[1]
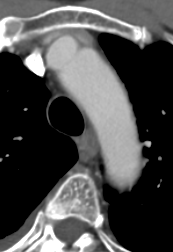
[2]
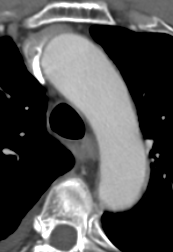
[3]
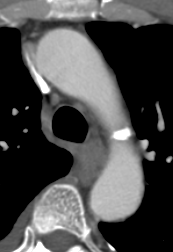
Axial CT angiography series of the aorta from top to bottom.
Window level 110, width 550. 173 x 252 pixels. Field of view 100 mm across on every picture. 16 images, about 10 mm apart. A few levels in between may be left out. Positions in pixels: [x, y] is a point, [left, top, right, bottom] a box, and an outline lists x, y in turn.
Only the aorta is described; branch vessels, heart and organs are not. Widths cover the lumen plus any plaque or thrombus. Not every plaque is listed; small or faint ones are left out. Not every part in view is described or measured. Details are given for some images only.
Image 2. Aortic arch outline [61, 33, 77, 34, 98, 48, 105, 55, 126, 87, 129, 102, 137, 122, 138, 135, 143, 143, 144, 168, 140, 193, 130, 206, 123, 209, 112, 210, 100, 205, 100, 150, 93, 128, 87, 118, 47, 78, 38, 62, 43, 44, 54, 34]: single lumen, without aneurysm or stenosis, seen along its length, about 33 mm in width.
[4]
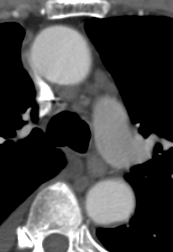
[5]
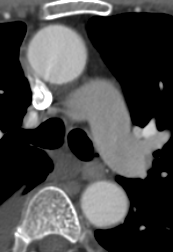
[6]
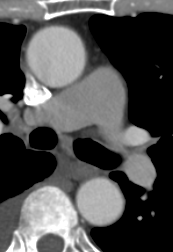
Image 5. Ascending aorta [27, 25, 85, 83]: not aneurysmal, dissected or narrowed, diameter about 34 mm. Descending aorta [81, 181, 126, 226]: not aneurysmal, dissected or narrowed, measuring 27 by 26 mm.
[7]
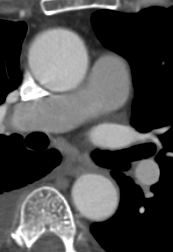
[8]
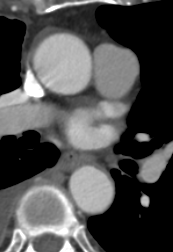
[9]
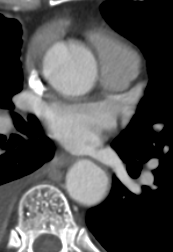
Image 9. Descending aorta [66, 158, 109, 204]: not aneurysmal, dissected or narrowed, measuring 27 by 25 mm.
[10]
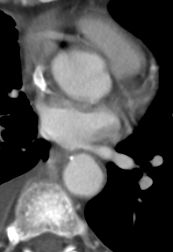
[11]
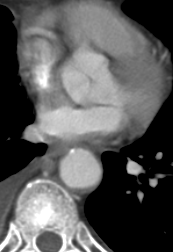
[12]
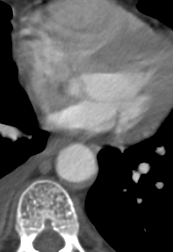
Image 12. Descending aorta [56, 143, 98, 186]: not aneurysmal, dissected or narrowed, about 25 mm across. Non-calcified plaque or thrombus: [89, 181], on the posterior side.
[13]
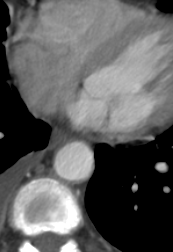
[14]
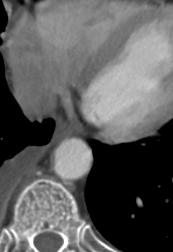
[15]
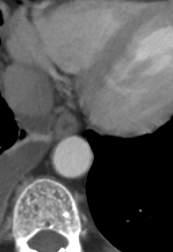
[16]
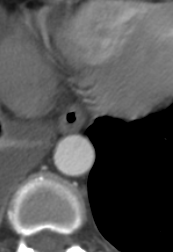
Image 16. Aorta [55, 135, 93, 175]: single lumen, without aneurysm or stenosis, diameter about 23 mm.
Conclusion:
Borderline calibre of the ascending aorta, seen from images 4 to 8. No dissection or stenosis on these images. Atherosclerosis, with calcified and non-calcified wall material.